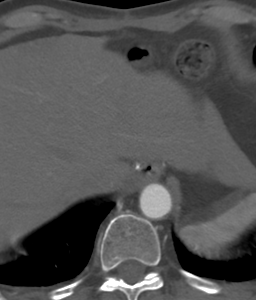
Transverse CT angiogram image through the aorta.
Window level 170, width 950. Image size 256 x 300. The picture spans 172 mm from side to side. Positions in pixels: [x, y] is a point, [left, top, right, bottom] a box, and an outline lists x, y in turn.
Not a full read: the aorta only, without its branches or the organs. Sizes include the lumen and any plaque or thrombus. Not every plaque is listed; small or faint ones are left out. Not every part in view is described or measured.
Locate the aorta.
Outline [150, 184, 161, 185, 167, 190, 170, 196, 171, 206, 168, 213, 163, 217, 148, 217, 141, 209, 140, 197, 142, 191].
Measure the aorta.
Measuring 24 by 21 mm.
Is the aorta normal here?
Single lumen, without aneurysm or stenosis.
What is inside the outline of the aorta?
Contrast-filled lumen: near 370 HU.